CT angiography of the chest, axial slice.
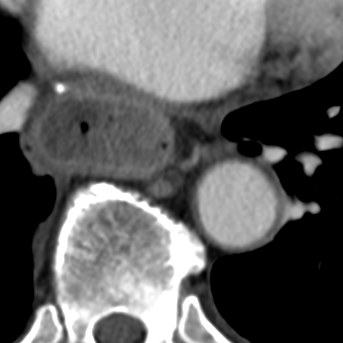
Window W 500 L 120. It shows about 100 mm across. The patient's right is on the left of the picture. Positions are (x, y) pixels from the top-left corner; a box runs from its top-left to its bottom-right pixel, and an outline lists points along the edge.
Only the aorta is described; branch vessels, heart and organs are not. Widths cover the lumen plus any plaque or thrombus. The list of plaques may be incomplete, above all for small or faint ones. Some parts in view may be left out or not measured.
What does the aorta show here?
Descending aorta (197, 162)-(275, 246): single lumen, without aneurysm or stenosis, about 24 mm across.